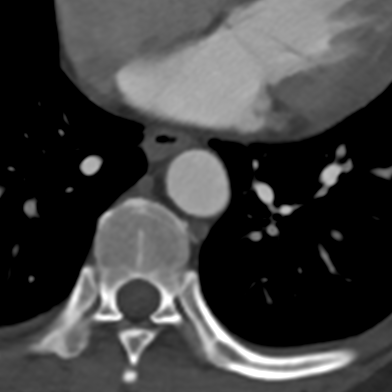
Axial CT angiography image of the chest.
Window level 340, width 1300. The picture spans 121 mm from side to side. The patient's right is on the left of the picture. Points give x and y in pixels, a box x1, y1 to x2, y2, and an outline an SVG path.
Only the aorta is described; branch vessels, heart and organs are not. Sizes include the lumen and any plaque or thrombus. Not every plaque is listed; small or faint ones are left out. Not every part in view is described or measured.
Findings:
Descending thoracic aorta x1=169 y1=151 x2=226 y2=213: normal, 20 x 17 mm. Lumen: near 480 HU.
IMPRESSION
Normal aorta here.